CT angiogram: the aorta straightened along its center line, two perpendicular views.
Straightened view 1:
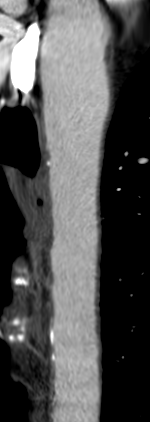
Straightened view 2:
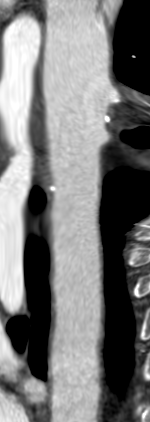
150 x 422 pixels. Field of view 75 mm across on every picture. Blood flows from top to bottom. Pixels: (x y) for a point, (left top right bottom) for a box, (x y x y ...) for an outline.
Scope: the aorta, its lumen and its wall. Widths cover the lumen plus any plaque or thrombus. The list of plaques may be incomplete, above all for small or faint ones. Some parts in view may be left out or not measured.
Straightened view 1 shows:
Aorta from the ascending part to the descending thoracic part (38 0 117 421): borderline in width in the ascending part, below aneurysm size; no dissection or stenosis, greatest width here about 36 mm. Non-calcified plaque or thrombus: (52 393); (106 123); outline (109 40 115 43 113 46 113 58 116 61 114 74 107 73 104 61 105 46). Wall calcification: (52 335); (53 357).
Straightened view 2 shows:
Aorta from the ascending part to the descending thoracic part (43 0 119 421): no dissection or stenosis seen; the true width is hard to judge on this cut, greatest width here about 33 mm. Wall calcification: (52 188); (107 118); (115 100).
IMPRESSION
Borderline calibre of the ascending aorta. Atherosclerosis, with calcified plaque and non-calcified plaque or thrombus.